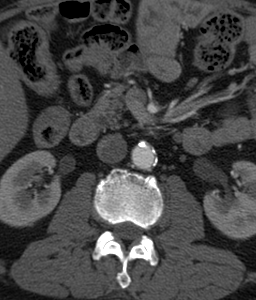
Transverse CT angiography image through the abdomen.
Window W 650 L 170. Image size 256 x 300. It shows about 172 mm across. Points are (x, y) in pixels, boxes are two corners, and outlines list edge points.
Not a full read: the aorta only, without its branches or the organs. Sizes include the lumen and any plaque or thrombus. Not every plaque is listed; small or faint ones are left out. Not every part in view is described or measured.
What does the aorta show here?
Abdominal aorta outline (141, 141) (145, 141) (155, 152) (155, 162) (149, 168) (143, 168) (133, 161) (133, 151): single lumen, without aneurysm or stenosis, measuring 18 by 15 mm. Contrast-filled lumen: outline (143, 146) (150, 148) (153, 156) (150, 166) (146, 168) (137, 165) (133, 161) (133, 151) (137, 147) (140, 149), about 270 HU. Wall calcification: (141, 144), along the anterior wall.